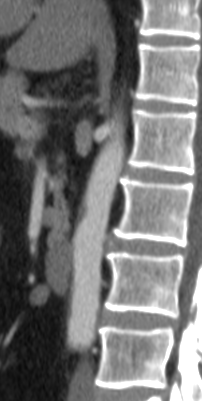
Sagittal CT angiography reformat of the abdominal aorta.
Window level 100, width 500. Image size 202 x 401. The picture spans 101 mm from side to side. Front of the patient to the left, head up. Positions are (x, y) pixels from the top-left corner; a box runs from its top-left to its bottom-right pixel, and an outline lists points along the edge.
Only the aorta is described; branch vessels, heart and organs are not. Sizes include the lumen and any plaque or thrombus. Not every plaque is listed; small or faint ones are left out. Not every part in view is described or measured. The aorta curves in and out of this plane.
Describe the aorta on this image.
Abdominal aorta outline (107, 122) (118, 122) (124, 154) (101, 244) (99, 320) (94, 322) (89, 344) (77, 345) (68, 338) (66, 320) (78, 228) (74, 218) (111, 138) (104, 136): no aneurysm, dissection or stenosis, greatest width here about 16 mm. Non-calcified plaque or thrombus: outline (69, 293) (72, 295) (72, 302) (70, 317) (67, 319) (66, 306); outline (82, 199) (85, 200) (86, 212) (76, 225) (74, 218).